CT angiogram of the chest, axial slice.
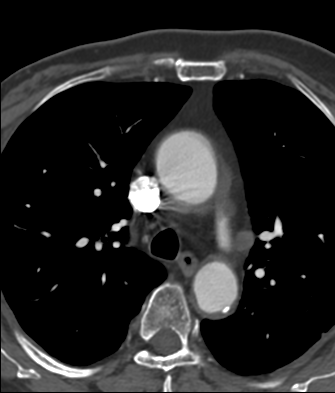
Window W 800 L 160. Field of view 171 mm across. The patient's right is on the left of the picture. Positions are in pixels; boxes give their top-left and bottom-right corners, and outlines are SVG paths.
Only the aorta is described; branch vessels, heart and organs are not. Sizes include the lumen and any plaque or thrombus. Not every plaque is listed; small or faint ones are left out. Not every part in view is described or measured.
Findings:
Ascending aorta x1=156 y1=131 x2=216 y2=205: not aneurysmal, dissected or narrowed, about 31 mm wide, cut at a slant. Patent lumen: near 320 HU.
Descending aorta x1=190 y1=255 x2=236 y2=316: single lumen, without aneurysm or stenosis, about 24 mm wide, cut at a slant. Patent lumen: (x=215, y=286), about 320 HU. Non-calcified wall material: (x=192, y=298), on the right posterior side; outline M210 255H220L232 266L230 267L220 260H213L199 268V263Z, along the anterior wall. Calcified plaque: (x=226, y=309), along the left posterior wall.
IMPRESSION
No aneurysm, dissection or stenosis here. Atherosclerosis, with calcified plaque and non-calcified plaque or thrombus.